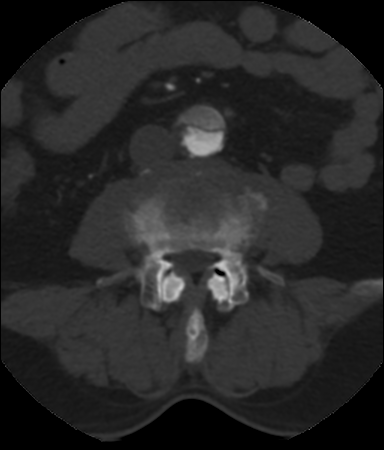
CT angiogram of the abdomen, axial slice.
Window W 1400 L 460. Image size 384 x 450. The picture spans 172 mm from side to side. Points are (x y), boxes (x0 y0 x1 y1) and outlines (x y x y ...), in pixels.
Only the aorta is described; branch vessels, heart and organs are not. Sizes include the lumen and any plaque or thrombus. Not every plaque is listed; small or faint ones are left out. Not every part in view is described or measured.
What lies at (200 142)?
True lumen of the abdominal aorta.
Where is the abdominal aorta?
(174 105 222 158).
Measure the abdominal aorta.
About 23 mm across.
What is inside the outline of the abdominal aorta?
True lumen: outline (189 128 222 132 221 147 207 155 189 156 188 149 182 144), along the posterior wall. False lumen: outline (197 105 206 105 216 111 222 118 222 130 210 131 188 125 187 133 180 142 188 152 188 155 185 155 174 140 174 123 183 111), on the anterior side, near 210 HU.
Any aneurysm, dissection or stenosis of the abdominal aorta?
Dissection.